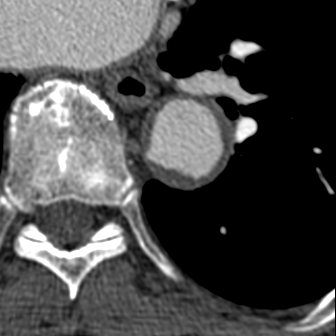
CT angiography of the chest, axial slice.
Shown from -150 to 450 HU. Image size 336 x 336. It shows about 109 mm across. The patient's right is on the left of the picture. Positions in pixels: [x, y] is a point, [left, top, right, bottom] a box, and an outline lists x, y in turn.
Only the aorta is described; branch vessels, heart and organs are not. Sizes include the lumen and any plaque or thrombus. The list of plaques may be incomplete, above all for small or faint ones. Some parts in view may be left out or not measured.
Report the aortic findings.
Descending thoracic aorta: [148, 99, 227, 181]
- finding: single lumen, without aneurysm or stenosis
- size: measuring 28 by 26 mm
- contrast-filled lumen: outline [177, 100, 192, 100, 207, 108, 219, 131, 221, 152, 211, 168, 198, 177, 176, 167, 165, 167, 148, 157, 156, 116, 168, 102], near 250 HU
- non-calcified plaque or thrombus: [176, 174], on the posterior side, about 30 HU